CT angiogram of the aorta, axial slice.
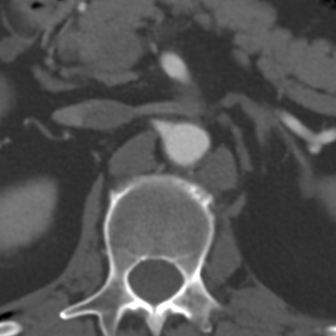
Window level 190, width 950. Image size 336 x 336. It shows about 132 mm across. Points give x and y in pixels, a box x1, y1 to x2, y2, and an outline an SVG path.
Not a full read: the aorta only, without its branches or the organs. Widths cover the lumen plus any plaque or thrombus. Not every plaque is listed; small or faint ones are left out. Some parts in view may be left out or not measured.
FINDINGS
Aorta outline M170 123H191L201 128L208 137L206 151L190 165L177 163L166 152V127Z: single lumen, without aneurysm or stenosis, 18 x 17 mm.
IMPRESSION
No aneurysm, dissection or stenosis here.